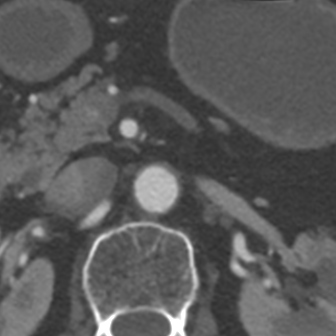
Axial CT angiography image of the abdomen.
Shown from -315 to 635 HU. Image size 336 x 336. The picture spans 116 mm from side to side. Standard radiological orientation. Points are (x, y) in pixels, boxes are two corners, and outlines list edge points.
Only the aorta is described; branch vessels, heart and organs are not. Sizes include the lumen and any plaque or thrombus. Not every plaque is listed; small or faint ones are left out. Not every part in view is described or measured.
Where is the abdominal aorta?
(137, 167)-(175, 209).
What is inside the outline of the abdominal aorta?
Contrast-filled lumen: about 370 HU.
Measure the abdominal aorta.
About 14 mm across.
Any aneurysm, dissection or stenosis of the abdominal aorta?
No aneurysm, dissection or stenosis.